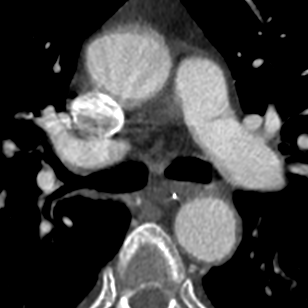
Transverse CT angiogram image through the chest.
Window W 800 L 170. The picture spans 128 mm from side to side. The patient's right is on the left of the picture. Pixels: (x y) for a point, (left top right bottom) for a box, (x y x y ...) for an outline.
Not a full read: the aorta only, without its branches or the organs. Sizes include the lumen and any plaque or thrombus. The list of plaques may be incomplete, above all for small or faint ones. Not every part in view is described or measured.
FINDINGS
Ascending aorta (87 32 170 102): not aneurysmal, dissected or narrowed, diameter about 32 mm. Patent lumen: about 320 HU.
Descending aorta (174 197 239 262): single lumen, without aneurysm or stenosis, diameter about 28 mm. Patent lumen: about 320 HU.
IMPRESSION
No aneurysm, dissection or stenosis here.